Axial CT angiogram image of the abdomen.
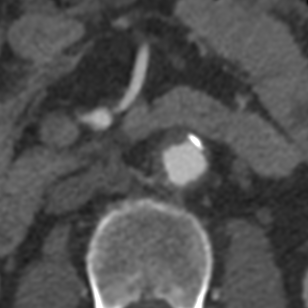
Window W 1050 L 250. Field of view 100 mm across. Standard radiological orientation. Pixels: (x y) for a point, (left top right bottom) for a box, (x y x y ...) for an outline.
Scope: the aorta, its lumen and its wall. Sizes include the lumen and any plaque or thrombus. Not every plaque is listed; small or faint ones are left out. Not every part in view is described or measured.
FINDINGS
Abdominal aorta (156 135 207 189): single lumen, without aneurysm or stenosis, about 17 mm across. Patent lumen: outline (181 143 188 143 203 157 205 166 194 179 177 185 168 178 162 154). Non-calcified plaque or thrombus: (161 171), on the right side; outline (171 135 182 135 184 141 159 153 160 143), along the right anterior wall.
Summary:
No aneurysm, dissection or stenosis here. Non-calcified plaque or thrombus.